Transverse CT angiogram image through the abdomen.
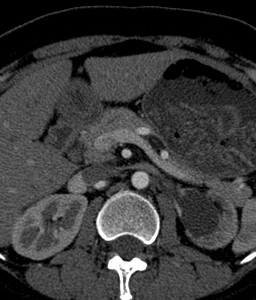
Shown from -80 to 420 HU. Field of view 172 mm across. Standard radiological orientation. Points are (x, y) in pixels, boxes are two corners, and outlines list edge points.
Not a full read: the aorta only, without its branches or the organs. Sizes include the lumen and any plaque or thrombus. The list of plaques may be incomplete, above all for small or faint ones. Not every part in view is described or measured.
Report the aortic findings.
[{"segment": "abdominal aorta", "location": "(132, 171)-(148, 188)", "finding": "not aneurysmal, dissected or narrowed", "size": "12 x 11 mm", "contrast-filled lumen": "near 250 HU"}]